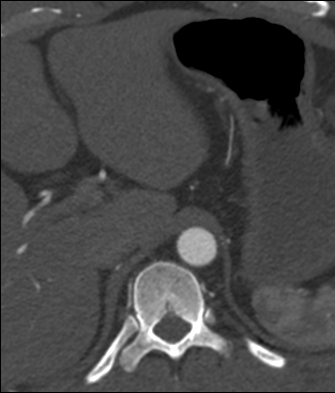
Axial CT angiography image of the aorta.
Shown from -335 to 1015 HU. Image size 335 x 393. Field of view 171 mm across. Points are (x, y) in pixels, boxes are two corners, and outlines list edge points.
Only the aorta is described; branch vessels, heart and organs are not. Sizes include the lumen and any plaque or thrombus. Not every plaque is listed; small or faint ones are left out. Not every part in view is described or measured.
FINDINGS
Aorta outline (191, 227) (201, 227) (214, 237) (215, 256) (207, 264) (190, 265) (177, 251) (178, 237): normal, about 20 mm across.
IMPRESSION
Normal aorta here.